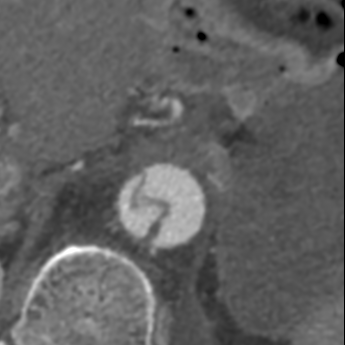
CT angiogram of the aorta, axial slice.
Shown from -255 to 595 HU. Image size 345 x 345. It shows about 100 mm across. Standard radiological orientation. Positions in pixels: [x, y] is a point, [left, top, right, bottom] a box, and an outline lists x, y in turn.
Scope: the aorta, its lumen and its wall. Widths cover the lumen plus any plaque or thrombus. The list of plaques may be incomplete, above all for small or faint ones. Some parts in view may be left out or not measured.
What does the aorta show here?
Aorta [120, 164, 202, 246]: dissection, diameter about 24 mm. True lumen: [139, 220], along the right wall. False lumen: [183, 197], on the left side, near 340 HU.